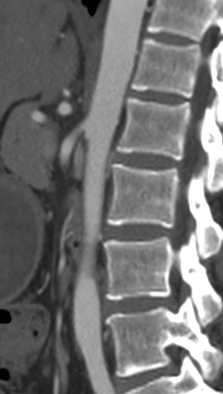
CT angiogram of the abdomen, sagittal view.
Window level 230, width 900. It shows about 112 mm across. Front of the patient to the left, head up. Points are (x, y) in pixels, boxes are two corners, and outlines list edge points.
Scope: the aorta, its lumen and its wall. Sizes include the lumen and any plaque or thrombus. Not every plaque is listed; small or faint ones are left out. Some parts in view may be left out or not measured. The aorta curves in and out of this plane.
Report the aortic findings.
Aorta from the descending thoracic part to the abdominal part outline (112, 0) (146, 0) (146, 3) (139, 22) (132, 66) (124, 85) (122, 101) (103, 163) (97, 236) (94, 239) (88, 239) (85, 194) (90, 140) (85, 125) (91, 111) (101, 68) (109, 5): not aneurysmal, dissected or narrowed, greatest width here about 16 mm.
Abdominal aorta (75, 274)-(100, 348): no aneurysm, dissection or stenosis, up to about 12 mm wide on this picture.